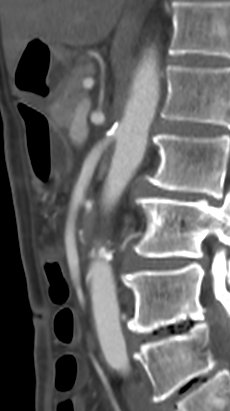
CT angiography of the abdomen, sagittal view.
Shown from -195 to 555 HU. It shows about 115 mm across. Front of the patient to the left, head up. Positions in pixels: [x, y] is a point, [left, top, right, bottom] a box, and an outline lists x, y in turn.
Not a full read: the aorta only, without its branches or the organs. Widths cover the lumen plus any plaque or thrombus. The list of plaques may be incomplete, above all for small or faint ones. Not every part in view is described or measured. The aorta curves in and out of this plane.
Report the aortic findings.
Aorta from the diaphragm to the abdominal part outline [147, 51, 155, 51, 159, 94, 152, 121, 148, 126, 146, 146, 140, 163, 119, 193, 118, 199, 112, 205, 106, 205, 104, 202, 106, 178, 115, 151, 114, 139, 111, 134, 107, 133, 123, 116, 136, 68, 139, 67]: single lumen, without aneurysm or stenosis, greatest width here about 17 mm. Wall calcification: [115, 126].
Abdominal aorta outline [98, 232, 110, 233, 107, 236, 114, 243, 114, 254, 109, 260, 109, 265, 119, 308, 120, 329, 128, 358, 127, 369, 113, 369, 107, 362, 94, 323, 91, 284, 87, 274, 95, 259, 90, 254, 96, 243, 93, 235]: no aneurysm, dissection or stenosis, greatest width here about 13 mm. Non-calcified wall material: outline [98, 232, 109, 233, 104, 244, 96, 243, 93, 236], near 70 HU. Wall calcification: [108, 256].